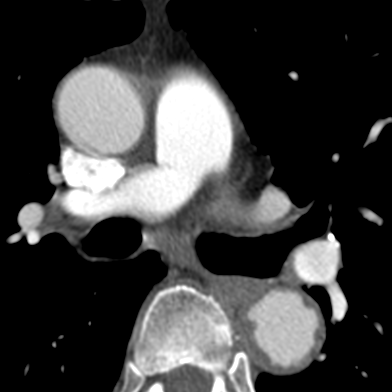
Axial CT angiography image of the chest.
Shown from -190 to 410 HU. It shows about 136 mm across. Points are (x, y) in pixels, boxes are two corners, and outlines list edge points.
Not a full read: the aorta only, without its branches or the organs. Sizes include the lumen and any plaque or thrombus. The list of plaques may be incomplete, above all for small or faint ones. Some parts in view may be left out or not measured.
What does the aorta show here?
Proximal ascending aorta (58, 67)-(142, 159): single lumen, without aneurysm or stenosis, measuring 33 by 28 mm.
Descending aorta (244, 290)-(318, 366): single lumen, without aneurysm or stenosis, 27 x 26 mm. Contrast-filled lumen: outline (272, 291) (297, 294) (301, 304) (316, 315) (313, 344) (297, 362) (287, 366) (274, 362) (259, 346) (256, 339) (258, 324) (248, 316) (250, 309). Non-calcified wall material: (250, 332), along the right posterior wall, near 50 HU.